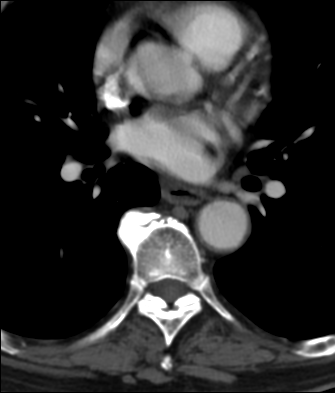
CT angiography of the chest, axial slice.
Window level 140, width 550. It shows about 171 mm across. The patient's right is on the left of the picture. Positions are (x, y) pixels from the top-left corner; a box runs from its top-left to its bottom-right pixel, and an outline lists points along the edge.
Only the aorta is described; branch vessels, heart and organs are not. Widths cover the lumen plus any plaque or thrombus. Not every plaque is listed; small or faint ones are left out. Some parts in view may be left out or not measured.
Aorta:
Descending thoracic aorta (199, 202)-(245, 248): not aneurysmal, dissected or narrowed, 24 x 24 mm.
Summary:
No aneurysm, dissection or stenosis here.